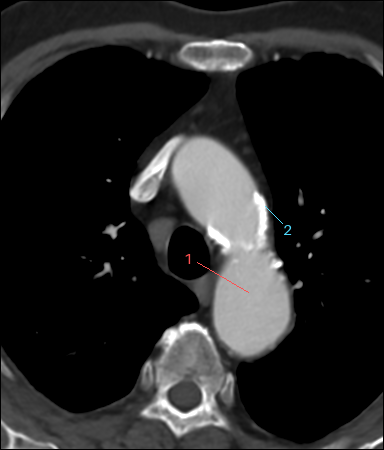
CT angiogram of the upper chest, axial slice.
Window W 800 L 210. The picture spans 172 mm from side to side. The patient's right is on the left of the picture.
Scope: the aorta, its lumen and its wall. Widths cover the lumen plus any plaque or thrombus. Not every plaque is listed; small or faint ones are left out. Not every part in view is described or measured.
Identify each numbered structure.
1. Lumen of the aortic arch.
2. Wall calcification in the aortic arch.
No aneurysm, dissection or stenosis here. Atherosclerosis, with calcified plaque.